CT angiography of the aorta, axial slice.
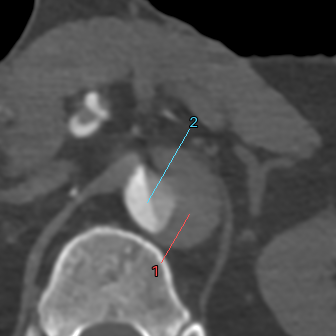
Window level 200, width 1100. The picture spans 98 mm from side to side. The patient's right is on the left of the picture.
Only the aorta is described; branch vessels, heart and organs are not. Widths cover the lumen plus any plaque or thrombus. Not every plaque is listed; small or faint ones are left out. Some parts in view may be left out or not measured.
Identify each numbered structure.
1. False lumen of the aorta.
2. True lumen of the aorta.
Dissection of the aorta.